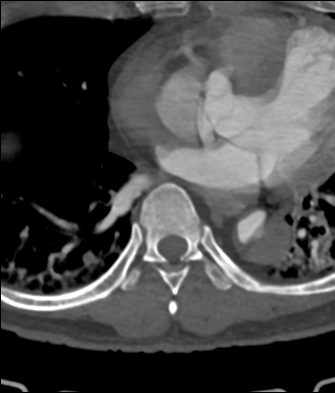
Transverse CT angiography image through the chest.
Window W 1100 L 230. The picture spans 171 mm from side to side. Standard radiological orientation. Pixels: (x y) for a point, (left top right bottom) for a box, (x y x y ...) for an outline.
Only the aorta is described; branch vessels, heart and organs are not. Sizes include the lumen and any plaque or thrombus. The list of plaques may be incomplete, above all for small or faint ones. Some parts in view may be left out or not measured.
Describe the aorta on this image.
Descending thoracic aorta (237 211 290 260): dissection, diameter about 26 mm. True lumen: outline (255 211 262 211 265 214 264 220 256 234 243 242 238 238 237 224), along the right anterior wall, near 460 HU. False lumen: (272 243), on the left posterior side, about 80 HU.